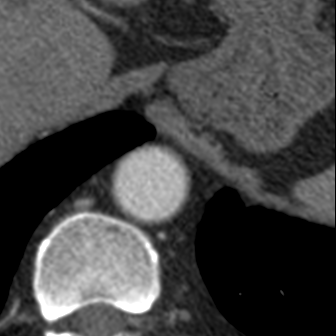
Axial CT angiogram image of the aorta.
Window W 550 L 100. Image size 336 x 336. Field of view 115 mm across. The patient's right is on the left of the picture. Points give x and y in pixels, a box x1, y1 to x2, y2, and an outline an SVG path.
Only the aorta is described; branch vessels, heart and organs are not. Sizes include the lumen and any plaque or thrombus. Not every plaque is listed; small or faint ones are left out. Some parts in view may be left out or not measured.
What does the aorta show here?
Aorta: x1=115 y1=148 x2=184 y2=219
- finding: single lumen, without aneurysm or stenosis
- size: 25 x 24 mm